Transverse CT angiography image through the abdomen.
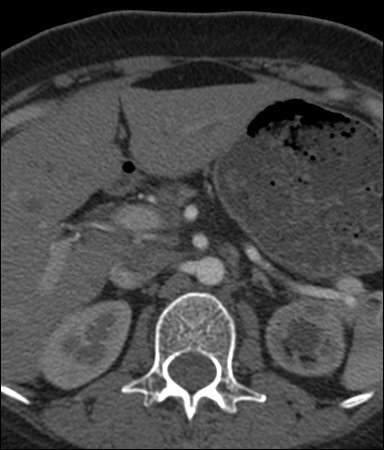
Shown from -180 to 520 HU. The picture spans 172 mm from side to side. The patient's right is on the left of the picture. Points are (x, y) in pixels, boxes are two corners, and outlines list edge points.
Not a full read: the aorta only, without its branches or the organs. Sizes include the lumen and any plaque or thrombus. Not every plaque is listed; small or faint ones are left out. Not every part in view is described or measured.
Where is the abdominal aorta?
(192, 257)-(224, 284).
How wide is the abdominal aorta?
15 x 12 mm.
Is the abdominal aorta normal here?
No aneurysm, dissection or stenosis.
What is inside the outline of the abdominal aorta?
Patent lumen: about 250 HU.